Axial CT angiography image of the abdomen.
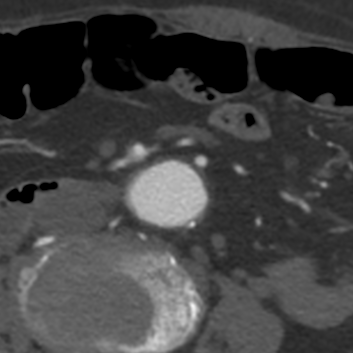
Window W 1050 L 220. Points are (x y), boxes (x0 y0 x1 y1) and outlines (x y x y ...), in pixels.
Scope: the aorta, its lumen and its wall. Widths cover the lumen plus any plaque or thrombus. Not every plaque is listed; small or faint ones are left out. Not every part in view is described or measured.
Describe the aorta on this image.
Abdominal aorta outline (169 157 190 162 204 178 208 196 206 209 192 230 148 225 129 206 127 194 131 179 146 164): not aneurysmal, dissected or narrowed. Lumen: outline (164 162 185 164 202 181 200 186 206 197 206 202 192 218 176 225 159 225 141 218 129 199 136 179), about 440 HU.